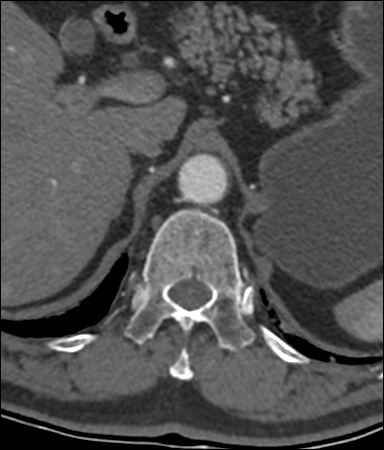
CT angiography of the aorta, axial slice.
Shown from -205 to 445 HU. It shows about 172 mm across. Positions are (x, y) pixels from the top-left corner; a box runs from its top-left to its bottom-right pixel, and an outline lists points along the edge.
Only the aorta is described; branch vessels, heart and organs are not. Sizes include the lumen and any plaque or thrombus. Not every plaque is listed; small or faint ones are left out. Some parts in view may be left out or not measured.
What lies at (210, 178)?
Lumen of the aorta.
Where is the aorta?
Outline (199, 155) (215, 158) (227, 168) (230, 176) (228, 190) (216, 200) (206, 203) (189, 200) (180, 188) (182, 166) (189, 159).
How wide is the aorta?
About 22 mm across.
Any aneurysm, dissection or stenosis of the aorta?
Single lumen, without aneurysm or stenosis.
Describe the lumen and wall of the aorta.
Lumen: about 250 HU.